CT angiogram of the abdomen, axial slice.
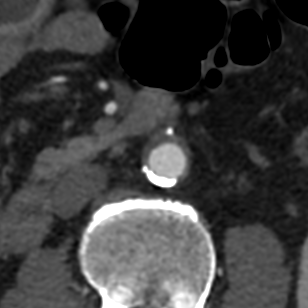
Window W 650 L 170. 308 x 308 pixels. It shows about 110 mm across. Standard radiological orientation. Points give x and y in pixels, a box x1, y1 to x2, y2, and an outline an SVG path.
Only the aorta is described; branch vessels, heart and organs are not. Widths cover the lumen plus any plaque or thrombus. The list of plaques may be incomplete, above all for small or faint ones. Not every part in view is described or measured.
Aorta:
Abdominal aorta outline M158 134H166L183 155V169L170 185L153 184L143 172L145 146Z: no aneurysm, dissection or stenosis, about 14 mm wide, cut at a slant. Contrast-filled lumen: (x=167, y=160), near 300 HU. Non-calcified wall material: outline M159 134H166L170 140L147 155L145 146Z, on the anterior side. Calcified plaque: (x=159, y=181), along the posterior wall.
IMPRESSION
No aneurysm, dissection or stenosis here. Atherosclerosis, with calcified plaque and non-calcified plaque or thrombus.